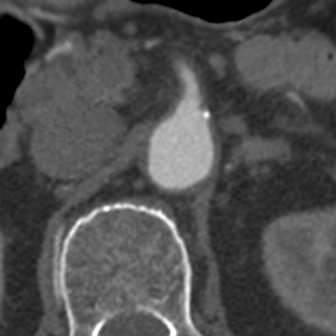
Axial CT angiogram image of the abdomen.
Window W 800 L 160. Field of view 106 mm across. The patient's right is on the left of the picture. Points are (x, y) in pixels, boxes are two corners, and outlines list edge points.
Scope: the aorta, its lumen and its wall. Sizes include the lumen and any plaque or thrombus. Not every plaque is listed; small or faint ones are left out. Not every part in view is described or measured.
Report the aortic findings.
Abdominal aorta: (149, 114)-(212, 187)
- finding: single lumen, without aneurysm or stenosis
- size: 24 x 20 mm